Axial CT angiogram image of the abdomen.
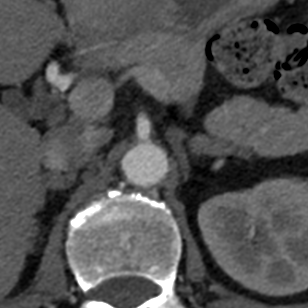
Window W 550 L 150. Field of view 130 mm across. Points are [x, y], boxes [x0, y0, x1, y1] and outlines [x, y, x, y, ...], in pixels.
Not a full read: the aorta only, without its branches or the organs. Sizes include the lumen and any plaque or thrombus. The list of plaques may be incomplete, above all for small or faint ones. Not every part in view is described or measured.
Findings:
Abdominal aorta [122, 140, 167, 189]: single lumen, without aneurysm or stenosis, diameter about 20 mm. Patent lumen: about 230 HU.
Conclusion:
No aneurysm, dissection or stenosis here.